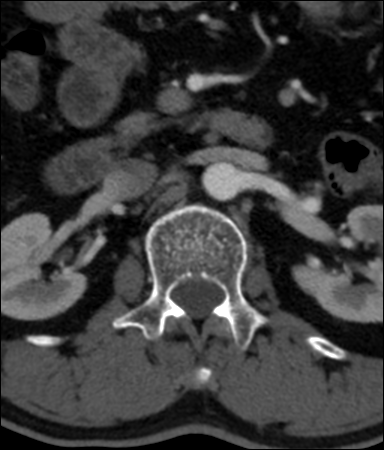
CT angiogram of the aorta, axial slice.
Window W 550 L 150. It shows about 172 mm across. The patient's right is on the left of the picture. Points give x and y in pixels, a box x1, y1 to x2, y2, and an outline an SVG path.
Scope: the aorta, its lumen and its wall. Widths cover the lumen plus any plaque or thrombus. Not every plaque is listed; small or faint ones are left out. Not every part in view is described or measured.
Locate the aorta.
x1=204 y1=164 x2=240 y2=198.
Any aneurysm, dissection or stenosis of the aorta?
Single lumen, without aneurysm or stenosis.
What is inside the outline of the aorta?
Patent lumen: about 250 HU.
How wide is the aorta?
16 x 15 mm.